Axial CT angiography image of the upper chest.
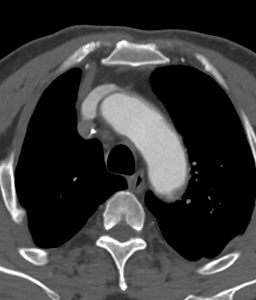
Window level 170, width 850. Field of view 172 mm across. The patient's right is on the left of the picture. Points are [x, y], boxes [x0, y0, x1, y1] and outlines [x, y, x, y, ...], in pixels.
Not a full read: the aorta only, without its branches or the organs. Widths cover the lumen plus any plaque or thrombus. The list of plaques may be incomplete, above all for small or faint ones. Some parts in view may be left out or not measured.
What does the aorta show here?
Aortic arch outline [115, 93, 137, 98, 152, 108, 162, 117, 168, 127, 176, 135, 184, 155, 185, 176, 184, 181, 169, 193, 161, 193, 155, 189, 149, 177, 148, 164, 141, 151, 129, 137, 117, 131, 103, 116, 101, 104, 107, 97]: single lumen, without aneurysm or stenosis, cut lengthwise, about 26 mm wide.